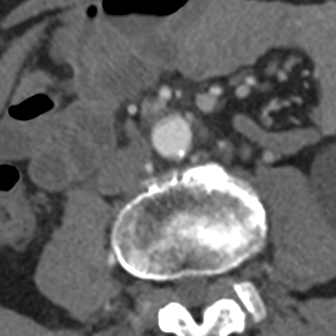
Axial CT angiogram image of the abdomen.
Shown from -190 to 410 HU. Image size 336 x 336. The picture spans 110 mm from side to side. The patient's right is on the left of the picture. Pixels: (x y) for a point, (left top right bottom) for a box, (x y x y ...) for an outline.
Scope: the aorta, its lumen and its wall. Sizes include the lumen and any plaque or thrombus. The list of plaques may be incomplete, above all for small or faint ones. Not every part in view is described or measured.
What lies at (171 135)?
Lumen of the abdominal aorta.
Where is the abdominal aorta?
Outline (170 117 180 117 189 126 187 154 180 161 171 161 153 145 153 130).
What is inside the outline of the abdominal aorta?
Lumen: near 260 HU.
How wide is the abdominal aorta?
Measuring 15 by 12 mm.
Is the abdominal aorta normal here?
Not aneurysmal, dissected or narrowed.